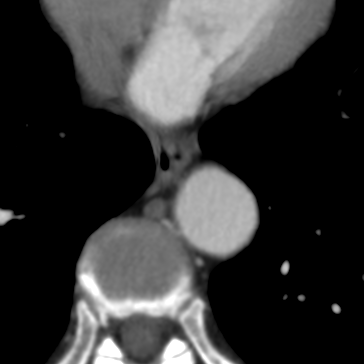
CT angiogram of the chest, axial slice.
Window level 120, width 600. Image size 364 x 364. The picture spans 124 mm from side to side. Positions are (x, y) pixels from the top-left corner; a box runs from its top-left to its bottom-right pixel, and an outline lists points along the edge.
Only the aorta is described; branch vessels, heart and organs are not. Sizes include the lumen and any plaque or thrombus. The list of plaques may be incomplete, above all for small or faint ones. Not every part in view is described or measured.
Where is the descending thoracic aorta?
(178, 172)-(254, 251).
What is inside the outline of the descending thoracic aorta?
Contrast-filled lumen: near 230 HU.
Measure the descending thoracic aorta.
Measuring 28 by 25 mm.
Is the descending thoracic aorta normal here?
Single lumen, without aneurysm or stenosis.